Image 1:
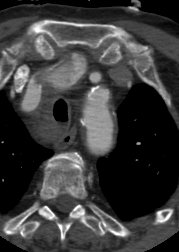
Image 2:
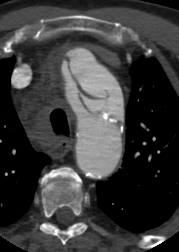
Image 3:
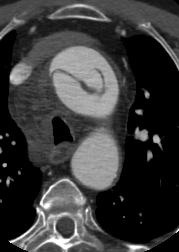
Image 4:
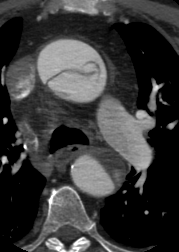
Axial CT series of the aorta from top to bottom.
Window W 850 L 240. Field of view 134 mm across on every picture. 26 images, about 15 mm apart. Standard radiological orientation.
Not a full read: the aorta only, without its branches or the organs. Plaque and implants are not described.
Images 1 to 4: ascending aorta, aortic arch and descending thoracic aorta.
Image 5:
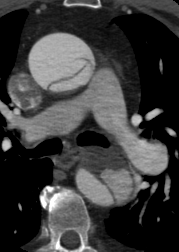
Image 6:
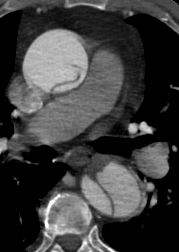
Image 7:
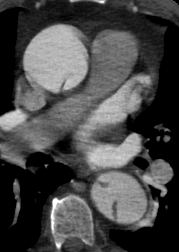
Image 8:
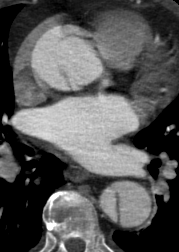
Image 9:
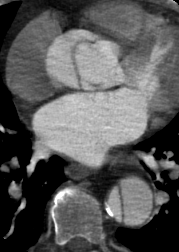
Images 5 to 9: ascending aorta and descending thoracic aorta.
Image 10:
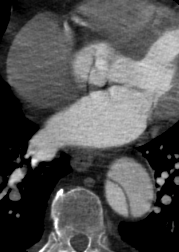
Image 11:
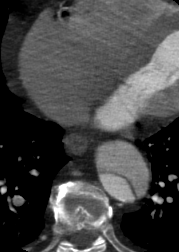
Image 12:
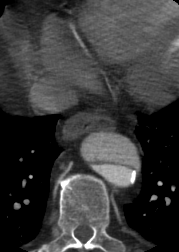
Images 10-12 pass through the proximal ascending aorta and descending thoracic aorta.
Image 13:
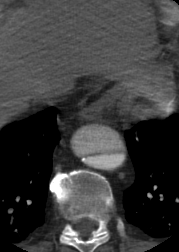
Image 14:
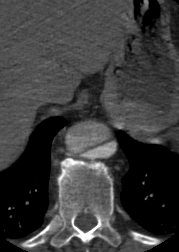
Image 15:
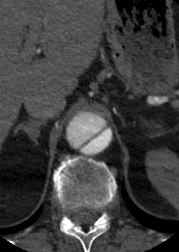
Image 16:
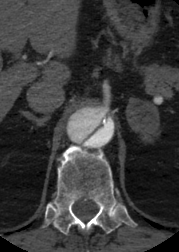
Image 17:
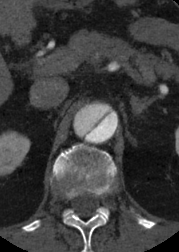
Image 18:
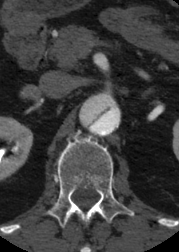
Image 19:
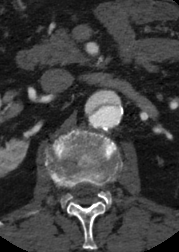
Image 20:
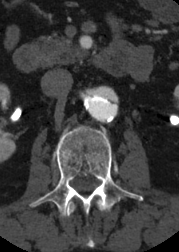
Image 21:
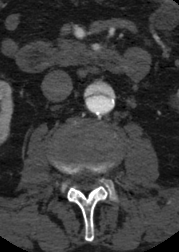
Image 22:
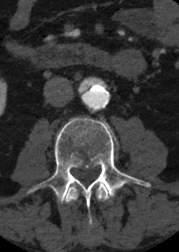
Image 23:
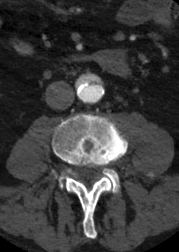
Images 20 to 23: abdominal aorta.
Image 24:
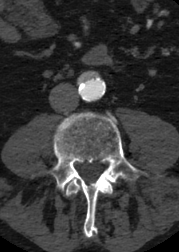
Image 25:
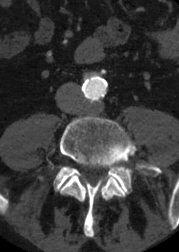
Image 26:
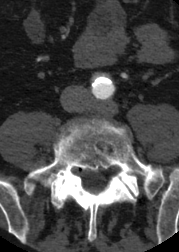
Images 24 to 26: abdominal aorta and aortic bifurcation.
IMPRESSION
Contrast-enhanced, arterial phase. Diagnosis for the scan as a whole: untreated aortic dissection.